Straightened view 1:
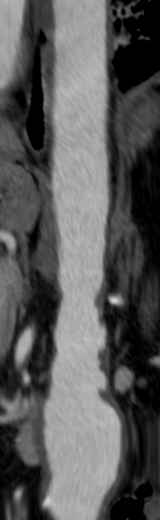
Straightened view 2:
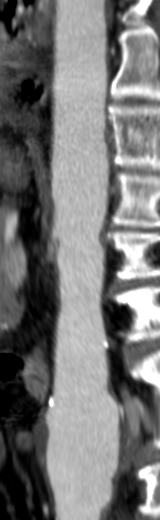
Straightened (curved planar) CT angiography reformats of the aorta in two planes at right angles.
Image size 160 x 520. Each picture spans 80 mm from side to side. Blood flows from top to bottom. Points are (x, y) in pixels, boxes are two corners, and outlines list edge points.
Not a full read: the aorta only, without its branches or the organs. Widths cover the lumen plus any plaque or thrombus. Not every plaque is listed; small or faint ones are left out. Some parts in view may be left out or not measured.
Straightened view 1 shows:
Aorta from the descending thoracic part to the abdominal part (51, 0)-(108, 341): not aneurysmal, dissected or narrowed, greatest width here about 26 mm. Non-calcified wall material: (57, 237); (100, 301).
Abdominal aorta (32, 336)-(127, 519): aneurysmal, up to about 46 mm wide on this picture. Non-calcified wall material: outline (42, 406) (45, 421) (44, 445) (52, 479) (48, 492) (41, 499) (38, 488) (43, 470) (40, 468) (41, 462) (38, 456) (34, 454) (32, 438) (33, 422); outline (105, 346) (109, 350) (110, 365) (107, 378) (99, 368) (97, 355) (99, 349); outline (118, 412) (122, 416) (126, 429) (124, 443) (127, 456) (126, 469) (122, 478) (118, 480) (119, 487) (105, 505) (105, 519) (96, 519) (105, 492) (115, 479) (121, 453) (121, 425).
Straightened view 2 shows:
Aorta from the descending thoracic part to the abdominal part (52, 0)-(107, 361): single lumen, without aneurysm or stenosis, greatest width here about 27 mm.
Abdominal aorta (31, 324)-(125, 519): aneurysmal, greatest width here about 45 mm. Non-calcified wall material: (40, 436); (115, 478). Calcified plaque: (50, 402); (105, 344).
IMPRESSION
Aneurysm of the abdominal aorta. Calcified plaque and non-calcified plaque or thrombus.